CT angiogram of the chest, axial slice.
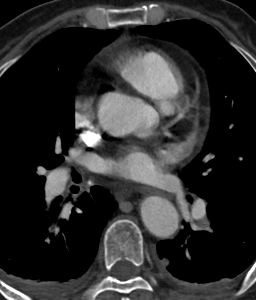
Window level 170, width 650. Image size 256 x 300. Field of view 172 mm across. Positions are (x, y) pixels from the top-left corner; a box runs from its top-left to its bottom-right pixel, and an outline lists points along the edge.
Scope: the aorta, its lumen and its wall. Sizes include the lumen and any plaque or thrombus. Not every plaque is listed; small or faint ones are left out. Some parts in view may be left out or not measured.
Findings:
Descending thoracic aorta outline (150, 196) (158, 196) (166, 199) (173, 206) (178, 215) (176, 229) (167, 236) (159, 236) (151, 232) (140, 217) (138, 204) (142, 199): no aneurysm, dissection or stenosis, short axis about 23 mm (oblique cut). Lumen: about 230 HU.
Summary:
No aneurysm, dissection or stenosis here.